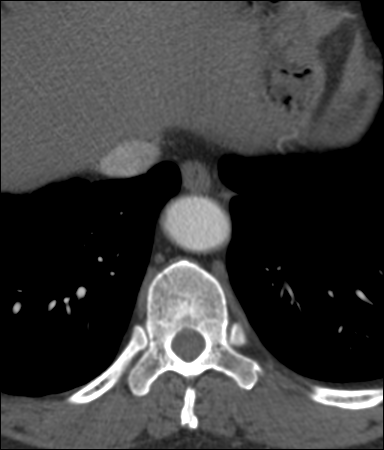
Axial CT angiogram image of the chest.
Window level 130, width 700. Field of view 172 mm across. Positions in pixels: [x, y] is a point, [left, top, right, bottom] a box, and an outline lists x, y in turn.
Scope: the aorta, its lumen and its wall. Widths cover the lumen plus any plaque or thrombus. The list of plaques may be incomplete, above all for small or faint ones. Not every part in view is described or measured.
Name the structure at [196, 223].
Contrast-filled lumen of the descending thoracic aorta.
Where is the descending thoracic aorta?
Outline [190, 197, 206, 198, 224, 215, 227, 221, 227, 234, 220, 243, 205, 249, 188, 248, 177, 242, 167, 229, 168, 209, 178, 200].
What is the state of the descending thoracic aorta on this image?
Not aneurysmal, dissected or narrowed.
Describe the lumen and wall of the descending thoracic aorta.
Contrast-filled lumen: about 270 HU.
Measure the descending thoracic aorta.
About 23 mm wide, cut at a slant.